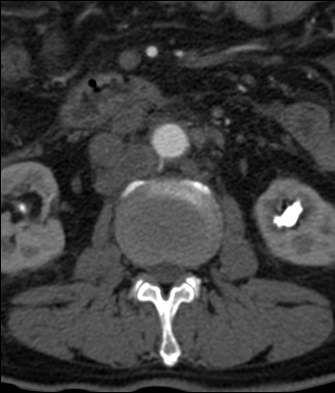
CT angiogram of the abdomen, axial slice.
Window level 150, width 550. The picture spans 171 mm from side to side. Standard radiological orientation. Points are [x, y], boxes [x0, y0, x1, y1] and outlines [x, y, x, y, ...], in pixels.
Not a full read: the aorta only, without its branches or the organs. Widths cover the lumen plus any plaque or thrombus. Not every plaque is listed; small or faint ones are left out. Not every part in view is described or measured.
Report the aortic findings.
Abdominal aorta outline [164, 123, 178, 124, 188, 138, 188, 147, 180, 156, 163, 159, 152, 147, 153, 131]: single lumen, without aneurysm or stenosis, about 19 mm across.